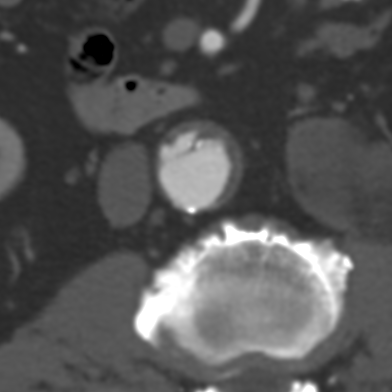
Axial CT angiography image of the abdomen.
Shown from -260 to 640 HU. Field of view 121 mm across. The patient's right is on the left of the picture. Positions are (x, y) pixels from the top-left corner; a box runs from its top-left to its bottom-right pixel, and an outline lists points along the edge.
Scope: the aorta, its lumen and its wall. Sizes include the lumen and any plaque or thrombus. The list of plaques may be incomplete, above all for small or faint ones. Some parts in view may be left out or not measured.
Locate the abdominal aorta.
(159, 127)-(236, 212).
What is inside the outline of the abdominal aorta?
Patent lumen: outline (188, 131) (197, 132) (190, 150) (195, 153) (214, 150) (221, 140) (232, 164) (221, 194) (209, 208) (202, 209) (196, 203) (183, 208) (177, 206) (159, 181) (159, 149) (164, 144) (169, 146) (179, 133). Non-calcified plaque or thrombus: (208, 133), along the left anterior wall; (232, 179), on the left posterior side. Wall calcification: (191, 209), on the posterior side.
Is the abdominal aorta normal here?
Mildly dilated; no dissection or stenosis.
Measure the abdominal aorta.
Measuring 27 by 24 mm.